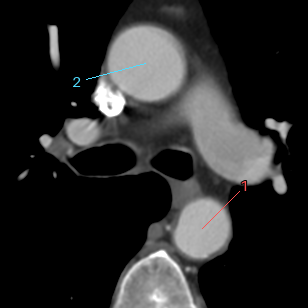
Transverse CT angiogram image through the chest.
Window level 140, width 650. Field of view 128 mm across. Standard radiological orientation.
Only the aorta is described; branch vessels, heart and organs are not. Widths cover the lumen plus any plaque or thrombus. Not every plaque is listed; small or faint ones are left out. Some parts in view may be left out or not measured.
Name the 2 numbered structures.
1. Lumen of the descending thoracic aorta.
2. Lumen of the ascending aorta.
No aneurysm, dissection or stenosis here. Atherosclerosis, with non-calcified plaque or thrombus.